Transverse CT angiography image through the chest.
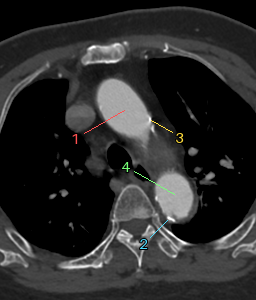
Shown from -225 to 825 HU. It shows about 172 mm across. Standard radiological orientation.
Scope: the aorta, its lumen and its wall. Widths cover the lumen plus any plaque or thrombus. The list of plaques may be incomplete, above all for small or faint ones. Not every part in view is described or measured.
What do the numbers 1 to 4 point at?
1. Patent lumen of the ascending aorta.
2. Calcified plaque in the descending thoracic aorta.
3. Calcified plaque in the ascending aorta.
4. Patent lumen of the descending thoracic aorta.
No aneurysm, dissection or stenosis here. Calcified plaque.